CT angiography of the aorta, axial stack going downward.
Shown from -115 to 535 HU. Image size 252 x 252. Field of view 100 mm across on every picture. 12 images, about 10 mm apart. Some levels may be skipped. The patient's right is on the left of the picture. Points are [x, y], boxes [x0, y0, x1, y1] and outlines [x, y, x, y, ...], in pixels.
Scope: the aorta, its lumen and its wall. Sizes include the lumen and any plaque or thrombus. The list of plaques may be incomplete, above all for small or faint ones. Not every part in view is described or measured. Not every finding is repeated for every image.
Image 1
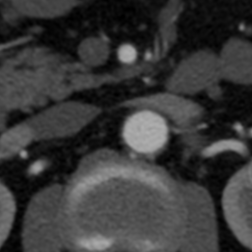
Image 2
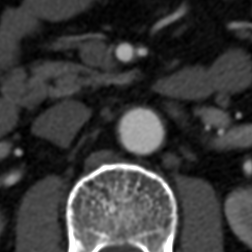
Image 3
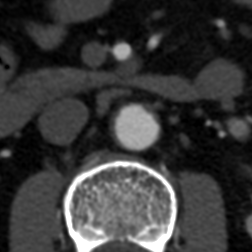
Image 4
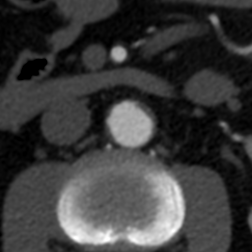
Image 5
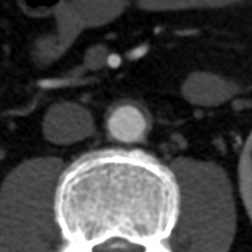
Image 1. Abdominal aorta [123, 111, 166, 154]: not aneurysmal, dissected or narrowed, 18 x 18 mm.
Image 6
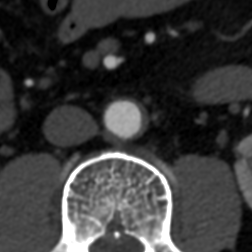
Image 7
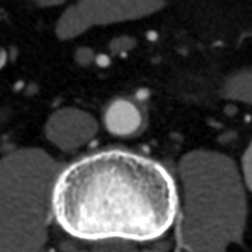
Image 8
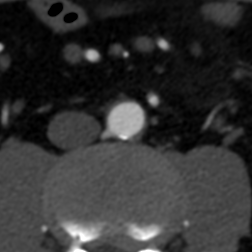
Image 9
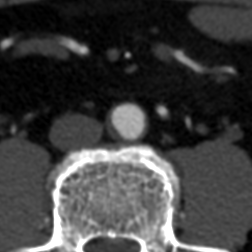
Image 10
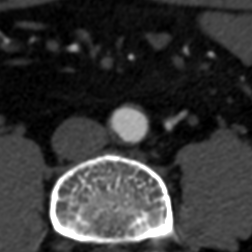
Image 6. Abdominal aorta [105, 97, 146, 139]: not aneurysmal, dissected or narrowed, measuring 18 by 17 mm. Lumen: [123, 118]. Non-calcified wall material: [143, 111], on the left side.
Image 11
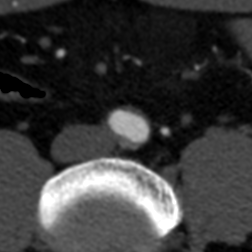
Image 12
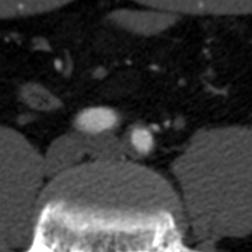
Image 12. Right iliac artery [109, 116]: no dissection or stenosis seen. Left iliac artery [125, 126, 151, 155]: single lumen, without aneurysm or stenosis, short axis about 11 mm (oblique cut). Lumen: [142, 138]. Non-calcified wall material: [130, 146], along the right wall.
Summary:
No aneurysm, dissection or stenosis on these images. Atherosclerosis, with calcified plaque and non-calcified plaque or thrombus.